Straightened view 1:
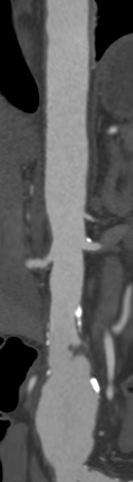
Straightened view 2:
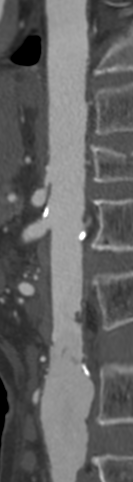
Straightened (curved planar) CT angiogram reformats of the aorta in two planes at right angles.
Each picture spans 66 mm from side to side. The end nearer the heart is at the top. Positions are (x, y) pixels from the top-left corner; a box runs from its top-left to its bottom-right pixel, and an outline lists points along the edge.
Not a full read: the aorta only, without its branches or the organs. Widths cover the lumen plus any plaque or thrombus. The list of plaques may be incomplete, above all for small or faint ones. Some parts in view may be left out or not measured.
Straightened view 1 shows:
Aorta from the descending thoracic part to the abdominal part outline (45, 0) (88, 0) (91, 18) (85, 102) (87, 194) (83, 219) (85, 235) (91, 239) (81, 251) (83, 279) (79, 299) (82, 314) (75, 309) (76, 318) (51, 307) (49, 279) (52, 265) (47, 254) (52, 247) (53, 235) (44, 199) (47, 130): single lumen, without aneurysm or stenosis, greatest width here about 23 mm. Calcified plaque: (78, 312); (88, 240).
Abdominal aorta outline (51, 308) (76, 319) (75, 310) (82, 315) (81, 338) (91, 355) (91, 374) (100, 382) (99, 424) (88, 464) (110, 475) (94, 481) (52, 481) (33, 429) (31, 413) (35, 390) (44, 375): aneurysmal dilatation, greatest width here about 33 mm. Non-calcified plaque or thrombus: outline (43, 376) (47, 379) (41, 387) (35, 416) (32, 417) (35, 390); (52, 473); outline (81, 342) (84, 342) (88, 349) (88, 354) (92, 359) (90, 362) (81, 354) (81, 349) (79, 348) (75, 355) (69, 349) (70, 346) (74, 349). Calcified plaque: (49, 372); (78, 313); (94, 382).
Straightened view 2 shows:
Aorta from the descending thoracic part to the abdominal part outline (45, 0) (89, 0) (86, 8) (87, 48) (91, 56) (84, 83) (87, 112) (82, 221) (86, 235) (81, 243) (80, 300) (84, 306) (53, 317) (52, 236) (51, 231) (37, 220) (44, 214) (50, 198) (50, 188) (45, 182) (49, 161): no aneurysm, dissection or stenosis, up to about 22 mm wide on this picture. Calcified plaque: (46, 212); (82, 235).
Abdominal aorta outline (82, 307) (85, 307) (82, 335) (86, 346) (86, 367) (96, 386) (91, 425) (93, 435) (88, 442) (90, 458) (86, 464) (85, 481) (49, 481) (34, 409) (40, 397) (43, 367) (47, 363) (51, 318) (82, 310): aneurysmal dilatation, greatest width here about 29 mm. Non-calcified plaque or thrombus: (39, 428); (81, 475). Calcified plaque: (86, 372).
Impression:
Aneurysm of the abdominal aorta. Calcified and non-calcified wall material.